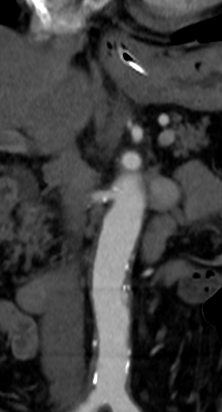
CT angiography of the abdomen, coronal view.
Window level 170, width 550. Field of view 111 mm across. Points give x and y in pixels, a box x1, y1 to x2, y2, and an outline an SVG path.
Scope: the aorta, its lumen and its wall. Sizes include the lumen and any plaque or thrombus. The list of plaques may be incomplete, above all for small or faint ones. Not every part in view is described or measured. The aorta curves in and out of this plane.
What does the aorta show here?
[{"segment": "abdominal aorta", "location": "x1=93 y1=175 x2=143 y2=390", "finding": "no aneurysm, dissection or stenosis", "size": "up to about 18 mm wide on this picture", "calcified plaque": "(x=95, y=380); (x=127, y=364)"}]